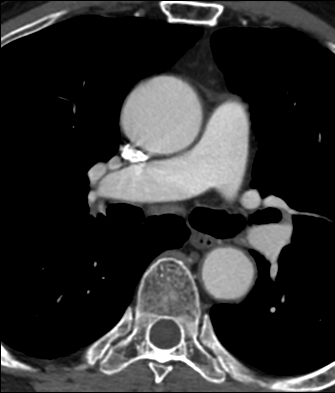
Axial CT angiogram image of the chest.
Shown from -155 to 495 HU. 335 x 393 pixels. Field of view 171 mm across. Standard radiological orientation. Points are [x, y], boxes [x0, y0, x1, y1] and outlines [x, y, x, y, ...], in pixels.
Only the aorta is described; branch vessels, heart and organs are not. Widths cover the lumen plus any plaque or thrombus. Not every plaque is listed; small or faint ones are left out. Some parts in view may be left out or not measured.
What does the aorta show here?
Ascending aorta: outline [156, 77, 173, 77, 186, 84, 197, 98, 201, 110, 197, 134, 185, 147, 177, 151, 148, 152, 136, 144, 123, 127, 123, 110, 131, 93]
- finding: wider than usual
- size: about 40 mm across
- patent lumen: about 300 HU
Descending thoracic aorta: outline [224, 248, 237, 250, 252, 266, 252, 277, 247, 288, 239, 296, 233, 298, 219, 298, 211, 294, 203, 279, 203, 265, 208, 254, 216, 249]
- finding: no aneurysm, dissection or stenosis
- size: 26 x 26 mm